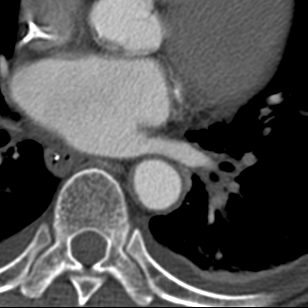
CT angiogram of the chest, axial slice.
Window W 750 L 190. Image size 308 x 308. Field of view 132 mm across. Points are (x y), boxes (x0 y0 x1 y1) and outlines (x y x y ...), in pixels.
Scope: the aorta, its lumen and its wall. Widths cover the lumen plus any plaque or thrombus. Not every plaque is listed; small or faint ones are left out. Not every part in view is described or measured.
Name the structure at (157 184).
Contrast-filled lumen of the descending thoracic aorta.
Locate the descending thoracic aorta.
(133 161 180 208).
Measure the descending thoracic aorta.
Measuring 22 by 20 mm.
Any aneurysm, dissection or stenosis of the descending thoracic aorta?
No aneurysm, dissection or stenosis.
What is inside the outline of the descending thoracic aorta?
Contrast-filled lumen: near 360 HU.